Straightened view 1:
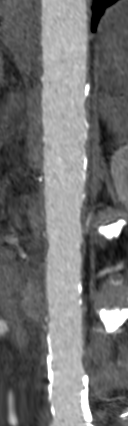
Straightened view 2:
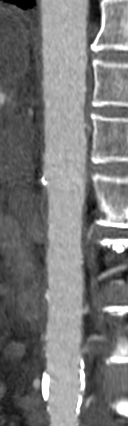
Straightened (curved planar) CT angiography reformats of the aorta in two planes at right angles.
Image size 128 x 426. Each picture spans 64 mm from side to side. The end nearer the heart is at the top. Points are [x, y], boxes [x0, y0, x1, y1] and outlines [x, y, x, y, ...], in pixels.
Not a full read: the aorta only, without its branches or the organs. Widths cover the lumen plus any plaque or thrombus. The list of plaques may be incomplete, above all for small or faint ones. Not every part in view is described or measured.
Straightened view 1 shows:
Aorta from the diaphragm to the abdominal part [39, 0, 92, 425]: no aneurysm, dissection or stenosis, up to about 23 mm wide on this picture. Calcified plaque: [50, 375]; [79, 288]; [80, 302]; [85, 161]; [85, 403]; [87, 88].
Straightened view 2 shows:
Aorta from the diaphragm to the abdominal part [40, 0, 89, 425]: single lumen, without aneurysm or stenosis, up to about 24 mm wide on this picture. Calcified plaque: [44, 182]; [45, 392]; [82, 375].
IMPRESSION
No aneurysm, dissection or stenosis here. Atherosclerosis, with calcified plaque.